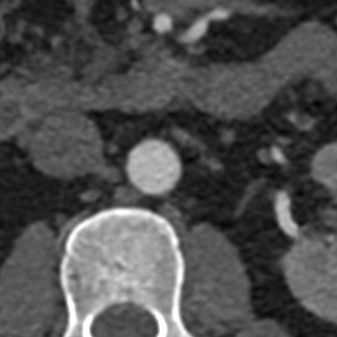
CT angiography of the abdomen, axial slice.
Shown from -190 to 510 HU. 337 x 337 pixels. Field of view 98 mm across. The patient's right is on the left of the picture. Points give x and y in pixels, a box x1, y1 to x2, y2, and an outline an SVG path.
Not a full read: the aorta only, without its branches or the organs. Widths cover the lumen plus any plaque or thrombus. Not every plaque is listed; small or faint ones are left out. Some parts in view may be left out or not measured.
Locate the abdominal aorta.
x1=130 y1=142 x2=177 y2=192.
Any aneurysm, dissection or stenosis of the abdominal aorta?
Unremarkable.
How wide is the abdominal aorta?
About 15 mm across.
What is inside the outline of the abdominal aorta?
Lumen: near 290 HU.